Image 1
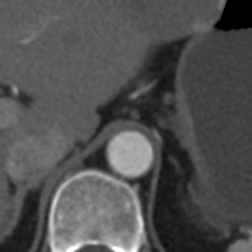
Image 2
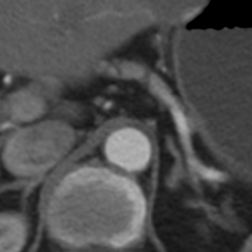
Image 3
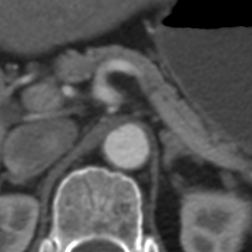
Axial CT angiogram series of the aorta from top to bottom.
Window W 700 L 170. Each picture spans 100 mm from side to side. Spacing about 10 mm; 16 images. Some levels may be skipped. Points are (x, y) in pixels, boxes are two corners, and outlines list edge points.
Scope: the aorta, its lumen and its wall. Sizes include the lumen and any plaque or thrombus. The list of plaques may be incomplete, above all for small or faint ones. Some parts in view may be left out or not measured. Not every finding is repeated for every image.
Image 1. Abdominal aorta (108, 132)-(151, 175): unremarkable, about 18 mm across.
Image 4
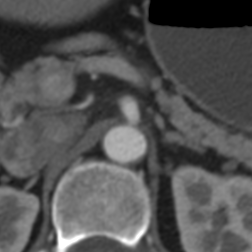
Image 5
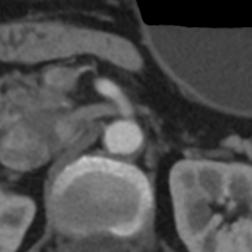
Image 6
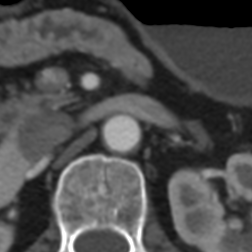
Image 4. Abdominal aorta (105, 125)-(144, 161): unremarkable, 16 x 15 mm.
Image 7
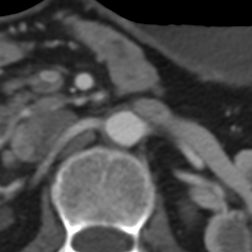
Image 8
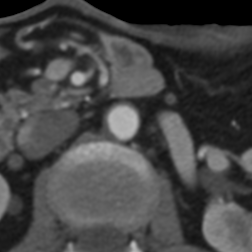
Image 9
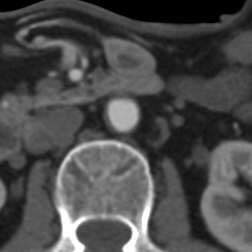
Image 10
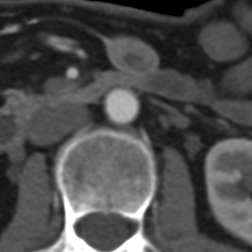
Image 10. Abdominal aorta (107, 90)-(136, 122): normal, measuring 14 by 12 mm.
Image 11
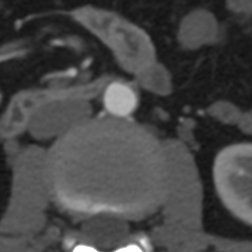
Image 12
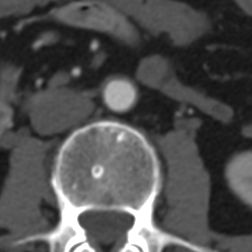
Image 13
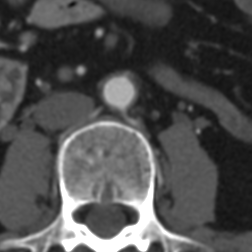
Image 12. Abdominal aorta (105, 81)-(134, 109): normal, about 12 mm across.
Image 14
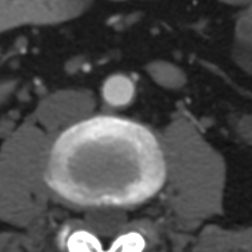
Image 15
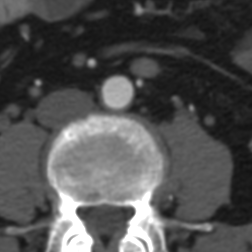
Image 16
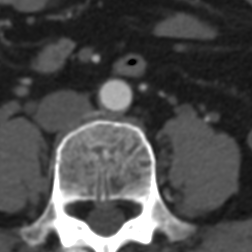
Image 14. Abdominal aorta (103, 76)-(133, 104): normal, about 12 mm across.
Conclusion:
Normal aorta on these images.